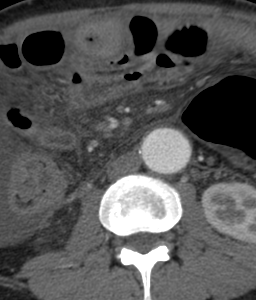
CT angiography of the abdomen, axial slice.
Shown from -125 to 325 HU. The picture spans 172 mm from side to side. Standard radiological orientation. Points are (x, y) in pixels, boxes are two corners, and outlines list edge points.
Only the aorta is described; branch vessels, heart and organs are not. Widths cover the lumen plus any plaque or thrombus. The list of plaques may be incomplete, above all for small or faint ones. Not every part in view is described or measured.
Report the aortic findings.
Abdominal aorta: (138, 124)-(193, 176)
- finding: aneurysmal dilatation
- size: measuring 36 by 35 mm
- contrast-filled lumen: about 200 HU